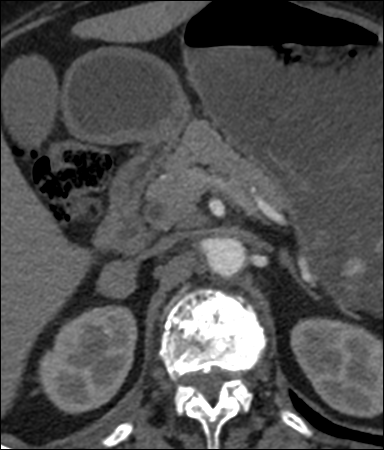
Transverse CT angiogram image through the abdomen.
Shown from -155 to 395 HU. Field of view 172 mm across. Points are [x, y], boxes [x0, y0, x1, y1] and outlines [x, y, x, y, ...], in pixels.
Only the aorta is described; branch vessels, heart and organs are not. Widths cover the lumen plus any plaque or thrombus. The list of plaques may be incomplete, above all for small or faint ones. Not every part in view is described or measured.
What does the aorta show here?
Abdominal aorta: outline [207, 239, 236, 239, 243, 247, 243, 265, 231, 275, 215, 272, 203, 251, 203, 243]
- finding: not aneurysmal, dissected or narrowed
- size: measuring 20 by 16 mm